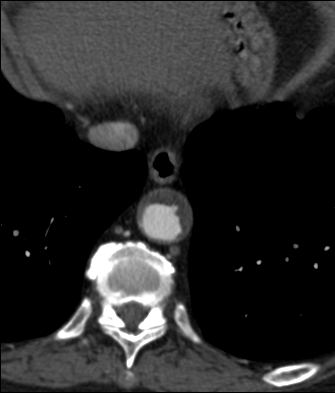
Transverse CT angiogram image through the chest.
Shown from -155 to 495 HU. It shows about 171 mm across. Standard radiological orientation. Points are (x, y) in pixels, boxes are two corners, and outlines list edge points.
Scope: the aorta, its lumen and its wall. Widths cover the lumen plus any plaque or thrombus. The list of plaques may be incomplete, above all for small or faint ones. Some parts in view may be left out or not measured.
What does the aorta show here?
Descending thoracic aorta (139, 190)-(190, 240): non-enhancing wall thickening beside the lumen, 27 x 26 mm. Patent lumen: outline (156, 203) (177, 207) (175, 214) (178, 217) (181, 231) (173, 240) (155, 239) (144, 232) (147, 227) (141, 220) (144, 209) (150, 204), along the right posterior wall, 55% of the cross-section, near 300 HU. Wall thickening: outline (159, 190) (174, 191) (188, 203) (190, 222) (182, 235) (180, 234) (182, 229) (179, 217) (176, 214) (178, 209) (176, 205) (170, 206) (156, 202) (141, 207) (148, 195), on the left anterior side.